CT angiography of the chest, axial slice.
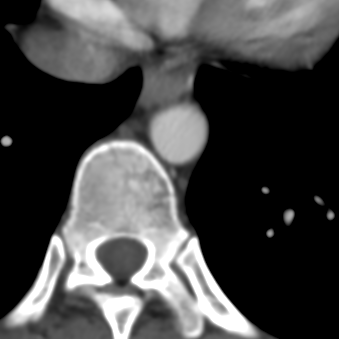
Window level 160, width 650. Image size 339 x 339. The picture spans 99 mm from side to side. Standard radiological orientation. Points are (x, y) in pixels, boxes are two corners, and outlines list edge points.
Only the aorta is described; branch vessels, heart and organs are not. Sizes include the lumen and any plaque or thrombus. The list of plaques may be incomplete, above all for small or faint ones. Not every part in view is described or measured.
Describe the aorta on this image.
Descending thoracic aorta: (154, 109)-(201, 161)
- finding: unremarkable
- size: diameter about 15 mm